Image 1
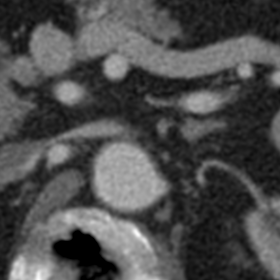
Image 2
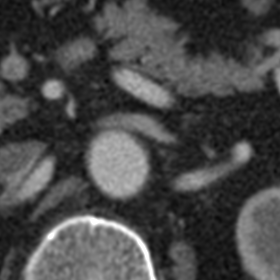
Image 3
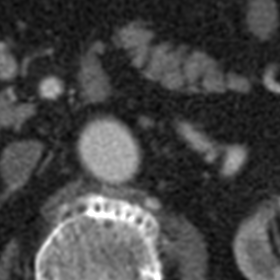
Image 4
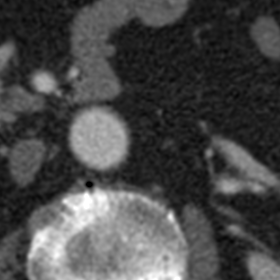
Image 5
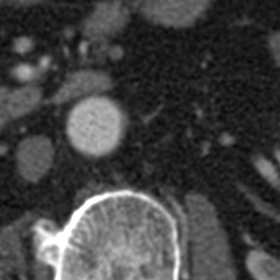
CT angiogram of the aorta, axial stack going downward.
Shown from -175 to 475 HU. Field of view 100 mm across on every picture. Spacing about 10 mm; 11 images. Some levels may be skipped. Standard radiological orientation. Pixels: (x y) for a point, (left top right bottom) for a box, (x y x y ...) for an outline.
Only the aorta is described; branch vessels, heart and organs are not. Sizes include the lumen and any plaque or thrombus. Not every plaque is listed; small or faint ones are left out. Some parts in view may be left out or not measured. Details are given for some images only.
Image 1. Aorta outline (111 143 130 143 153 164 162 182 162 192 151 204 132 211 120 211 96 194 94 160 100 150): no aneurysm, dissection or stenosis, diameter about 25 mm.
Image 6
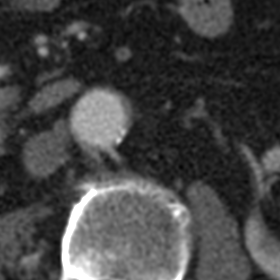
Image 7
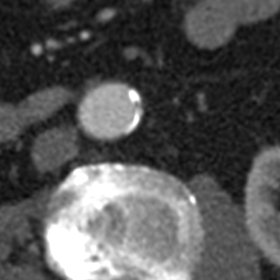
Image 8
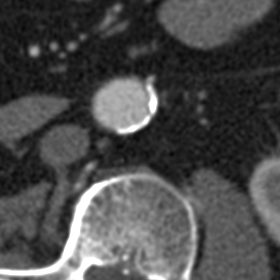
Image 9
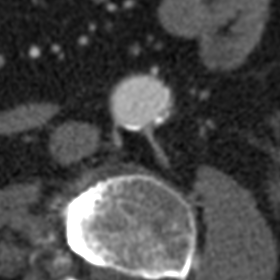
Image 8. Abdominal aorta outline (115 79 136 79 155 92 157 98 151 117 139 129 127 134 113 132 94 117 96 92): single lumen, without aneurysm or stenosis, 23 x 20 mm. Contrast-filled lumen: (121 102). Wall calcification: (153 103), along the left wall.
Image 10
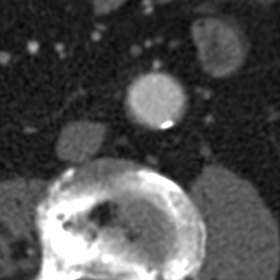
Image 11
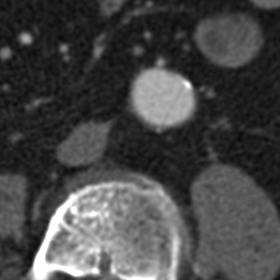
Image 11. Abdominal aorta outline (152 68 174 70 191 85 194 106 183 121 173 125 154 125 135 111 133 84 145 70): not aneurysmal, dissected or narrowed, measuring 23 by 20 mm. Wall calcification: (187 84), along the left anterior wall.
Conclusion:
No aneurysm, dissection or stenosis on these images. Atherosclerosis, with aortic wall calcification.